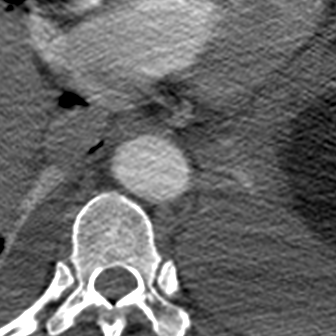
Axial CT angiogram image of the chest.
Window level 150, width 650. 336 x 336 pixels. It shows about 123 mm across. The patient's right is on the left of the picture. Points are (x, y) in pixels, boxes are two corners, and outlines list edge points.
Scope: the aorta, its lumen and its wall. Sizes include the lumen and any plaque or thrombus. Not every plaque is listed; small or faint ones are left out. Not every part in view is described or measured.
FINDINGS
Descending aorta outline (140, 136) (156, 136) (165, 140) (186, 161) (189, 183) (172, 198) (139, 196) (115, 175) (113, 157) (117, 150) (125, 142): single lumen, without aneurysm or stenosis, short axis about 22 mm (oblique cut).
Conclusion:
No aneurysm, dissection or stenosis here.